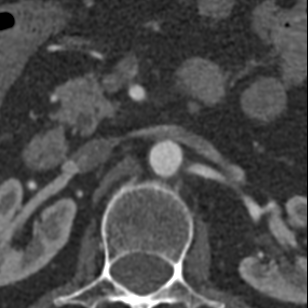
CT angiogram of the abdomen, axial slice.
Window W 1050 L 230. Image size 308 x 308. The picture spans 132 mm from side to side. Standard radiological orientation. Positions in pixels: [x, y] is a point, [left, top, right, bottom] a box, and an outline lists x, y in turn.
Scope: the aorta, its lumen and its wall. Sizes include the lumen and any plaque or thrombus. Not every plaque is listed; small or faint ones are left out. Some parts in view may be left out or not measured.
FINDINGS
Abdominal aorta [149, 141, 181, 175]: single lumen, without aneurysm or stenosis, diameter about 15 mm.
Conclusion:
No aneurysm, dissection or stenosis here.